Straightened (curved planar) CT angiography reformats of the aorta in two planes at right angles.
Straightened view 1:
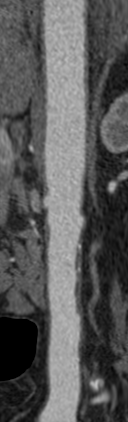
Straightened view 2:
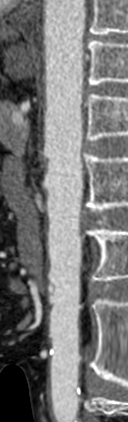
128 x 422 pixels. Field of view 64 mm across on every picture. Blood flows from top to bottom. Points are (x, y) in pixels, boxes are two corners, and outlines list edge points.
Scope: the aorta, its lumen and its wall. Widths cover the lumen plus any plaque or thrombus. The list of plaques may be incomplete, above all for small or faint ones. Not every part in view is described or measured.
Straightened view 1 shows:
Aorta from the descending thoracic part to the abdominal part: (41, 0)-(85, 421)
- finding: not aneurysmal, dissected or narrowed
- size: greatest width here about 20 mm
- non-calcified wall material: outline (77, 250) (81, 253) (79, 304) (76, 303) (77, 299) (74, 295) (77, 278) (75, 269), near 50 HU
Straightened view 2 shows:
Aorta from the descending thoracic part to the abdominal part: (44, 0)-(84, 421)
- finding: no aneurysm, dissection or stenosis
- size: greatest width here about 19 mm
- calcified plaque: (51, 352); (78, 390)
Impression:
No aneurysm, dissection or stenosis here. Atherosclerosis, with calcified plaque and non-calcified plaque or thrombus.